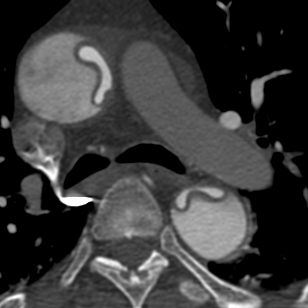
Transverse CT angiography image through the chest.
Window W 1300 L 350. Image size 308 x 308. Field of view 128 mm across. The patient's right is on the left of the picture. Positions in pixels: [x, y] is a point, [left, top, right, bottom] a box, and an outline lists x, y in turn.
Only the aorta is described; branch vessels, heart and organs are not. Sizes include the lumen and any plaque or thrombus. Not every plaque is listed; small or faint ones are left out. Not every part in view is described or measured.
Findings:
Ascending aorta [18, 31, 112, 123]: dissected, with a true and a false lumen, 39 x 38 mm. True lumen: outline [83, 44, 98, 46, 111, 71, 112, 87, 106, 91, 102, 102, 92, 99, 99, 87, 99, 69, 95, 63, 79, 60, 78, 48], along the left wall. False lumen: [54, 84], near 360 HU.
Descending thoracic aorta [173, 186, 248, 260]: dissection, measuring 35 by 28 mm. True lumen: outline [188, 186, 217, 186, 227, 195, 222, 201, 210, 197, 209, 202, 189, 200, 188, 197, 183, 210, 175, 208, 176, 195], on the right anterior side. False lumen: [215, 230], near 540 HU.
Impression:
Dissection of the ascending aorta and descending thoracic aorta. The ascending aorta is involved: Stanford type A.